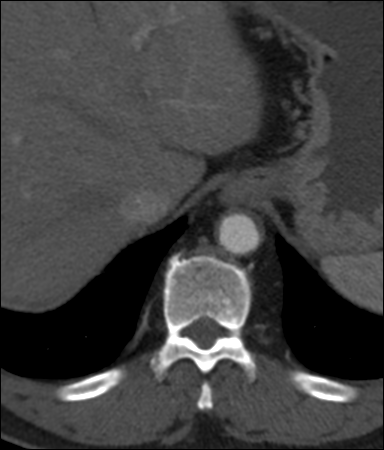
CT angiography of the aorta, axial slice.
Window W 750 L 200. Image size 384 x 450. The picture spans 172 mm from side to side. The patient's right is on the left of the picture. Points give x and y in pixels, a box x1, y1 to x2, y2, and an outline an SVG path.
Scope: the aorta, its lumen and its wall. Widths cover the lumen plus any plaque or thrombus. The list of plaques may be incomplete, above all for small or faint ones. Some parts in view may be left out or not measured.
Findings:
Aorta x1=215 y1=207 x2=263 y2=255: single lumen, without aneurysm or stenosis, diameter about 22 mm. Patent lumen: (x=238, y=234). Non-calcified plaque or thrombus: outline M231 207H246L252 210L263 224V236L258 234L255 224L246 215L235 213L221 221L219 236L215 237V223L218 217Z, on the anterior side, near 30 HU.
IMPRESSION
No aneurysm, dissection or stenosis here. Atherosclerosis, with non-calcified plaque or thrombus.